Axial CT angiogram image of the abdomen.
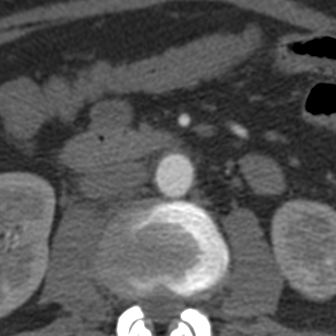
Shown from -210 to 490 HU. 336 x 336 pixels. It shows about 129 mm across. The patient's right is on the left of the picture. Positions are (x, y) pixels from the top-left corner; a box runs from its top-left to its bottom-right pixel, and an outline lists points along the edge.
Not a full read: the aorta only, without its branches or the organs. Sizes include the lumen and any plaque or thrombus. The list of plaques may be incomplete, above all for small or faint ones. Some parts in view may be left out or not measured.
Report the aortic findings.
Abdominal aorta: (156, 155)-(192, 195)
- finding: no aneurysm, dissection or stenosis
- size: 16 x 14 mm